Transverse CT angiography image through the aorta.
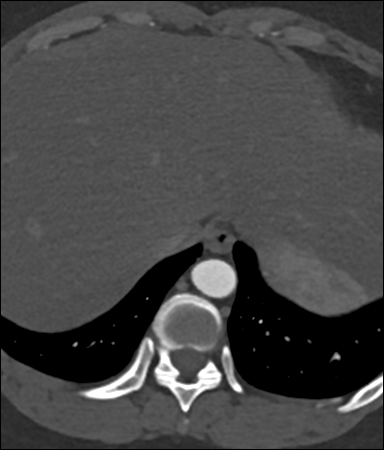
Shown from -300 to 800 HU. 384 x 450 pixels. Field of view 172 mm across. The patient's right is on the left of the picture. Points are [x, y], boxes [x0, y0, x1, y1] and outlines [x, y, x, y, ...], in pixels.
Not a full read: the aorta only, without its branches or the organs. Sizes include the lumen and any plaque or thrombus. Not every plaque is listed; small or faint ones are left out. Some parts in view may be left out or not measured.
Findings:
Aorta [194, 261, 234, 296]: unremarkable, measuring 19 by 16 mm.
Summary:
Normal aorta here.